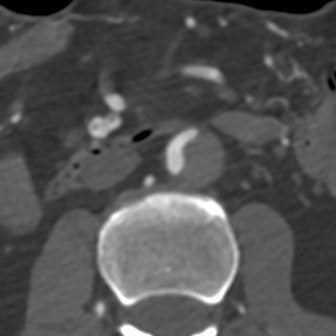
Transverse CT angiogram image through the abdomen.
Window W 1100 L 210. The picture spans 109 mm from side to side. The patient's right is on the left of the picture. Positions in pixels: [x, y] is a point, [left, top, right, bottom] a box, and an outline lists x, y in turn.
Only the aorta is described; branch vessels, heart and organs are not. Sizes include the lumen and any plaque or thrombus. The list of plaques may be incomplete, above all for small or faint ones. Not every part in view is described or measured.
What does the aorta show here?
Abdominal aorta outline [186, 130, 207, 130, 224, 147, 224, 168, 207, 185, 186, 185, 167, 168, 167, 147]: dissection, 19 x 18 mm. True lumen: [175, 156], on the right side, near 490 HU. False lumen: [204, 159], near 90 HU.